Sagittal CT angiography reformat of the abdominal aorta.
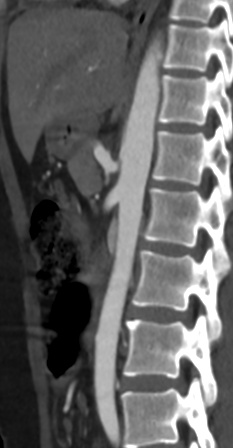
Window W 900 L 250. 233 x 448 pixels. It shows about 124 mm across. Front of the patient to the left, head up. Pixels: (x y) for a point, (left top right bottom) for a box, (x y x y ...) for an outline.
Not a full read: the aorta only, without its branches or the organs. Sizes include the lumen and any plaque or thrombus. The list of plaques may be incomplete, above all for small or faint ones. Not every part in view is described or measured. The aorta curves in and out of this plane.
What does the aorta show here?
Aorta from the diaphragm to the abdominal part: outline (150 51 160 51 152 148 115 348 113 400 117 422 103 422 95 388 95 341 116 259 119 224 119 206 110 201 109 193 121 175 116 164 120 162 119 154 140 71)
- finding: normal
- size: up to about 16 mm wide on this picture